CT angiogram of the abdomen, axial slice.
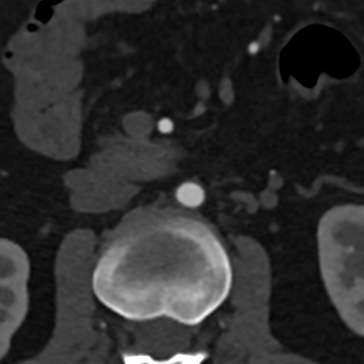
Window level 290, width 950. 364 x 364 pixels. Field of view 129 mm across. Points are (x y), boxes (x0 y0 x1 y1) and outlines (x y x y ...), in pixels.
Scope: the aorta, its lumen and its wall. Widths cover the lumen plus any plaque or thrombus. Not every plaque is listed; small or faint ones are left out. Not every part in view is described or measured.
Findings:
Abdominal aorta (179 183 202 204): normal, measuring 9 by 8 mm.
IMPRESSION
Normal aorta here.